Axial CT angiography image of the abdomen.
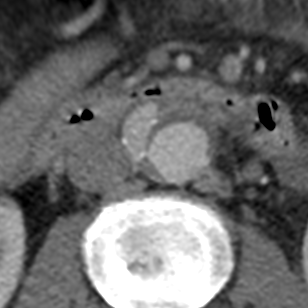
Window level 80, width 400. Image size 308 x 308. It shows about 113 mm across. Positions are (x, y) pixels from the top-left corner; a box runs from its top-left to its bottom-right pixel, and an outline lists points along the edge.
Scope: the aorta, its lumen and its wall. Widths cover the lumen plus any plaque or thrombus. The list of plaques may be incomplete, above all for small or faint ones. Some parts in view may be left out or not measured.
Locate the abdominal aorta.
(124, 104)-(214, 183).
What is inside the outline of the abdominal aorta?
True lumen: outline (146, 104) (155, 105) (150, 117) (155, 121) (145, 136) (145, 148) (137, 148) (142, 152) (143, 161) (134, 164) (125, 145) (128, 138) (138, 138) (134, 134) (126, 135) (124, 127) (126, 120) (134, 112) (139, 113) (139, 108), along the right wall. False lumen: (178, 150), on the left posterior side, about 140 HU. Non-calcified wall material: outline (175, 109) (196, 111) (210, 124) (214, 146) (209, 156) (206, 155) (206, 133) (192, 123) (168, 124) (156, 131) (151, 143) (147, 141) (153, 124), along the left anterior wall, near 30 HU.
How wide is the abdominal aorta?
34 x 28 mm.
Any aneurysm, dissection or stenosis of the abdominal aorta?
Dissection.